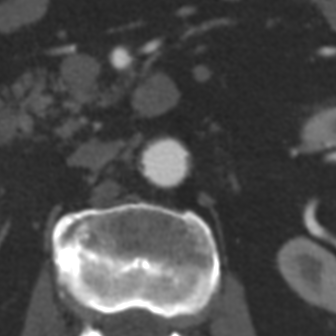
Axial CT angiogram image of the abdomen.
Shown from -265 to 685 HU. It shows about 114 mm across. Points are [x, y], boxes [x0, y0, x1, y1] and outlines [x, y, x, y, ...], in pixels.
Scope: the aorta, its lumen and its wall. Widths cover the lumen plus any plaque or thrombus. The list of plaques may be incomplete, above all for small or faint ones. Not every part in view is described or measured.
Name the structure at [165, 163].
Lumen of the abdominal aorta.
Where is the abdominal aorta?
Outline [157, 137, 174, 139, 186, 149, 186, 170, 176, 184, 157, 186, 140, 173, 140, 150].
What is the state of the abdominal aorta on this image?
Single lumen, without aneurysm or stenosis.
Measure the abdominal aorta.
Measuring 17 by 17 mm.
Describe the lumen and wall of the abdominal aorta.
Lumen: about 410 HU.